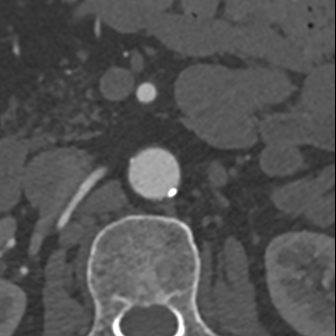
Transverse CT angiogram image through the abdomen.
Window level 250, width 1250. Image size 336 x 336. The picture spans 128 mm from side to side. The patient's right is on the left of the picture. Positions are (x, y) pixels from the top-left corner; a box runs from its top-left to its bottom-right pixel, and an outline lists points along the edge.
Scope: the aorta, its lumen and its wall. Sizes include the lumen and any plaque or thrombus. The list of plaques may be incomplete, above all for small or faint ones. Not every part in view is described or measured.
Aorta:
Abdominal aorta outline (148, 150) (162, 150) (175, 161) (178, 177) (176, 190) (170, 197) (146, 197) (130, 179) (132, 159): single lumen, without aneurysm or stenosis, about 19 mm across. Wall calcification: (172, 192), on the left posterior side.
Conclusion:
No aneurysm, dissection or stenosis here. Atherosclerosis, with calcified plaque.